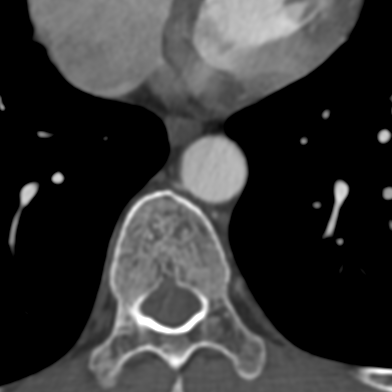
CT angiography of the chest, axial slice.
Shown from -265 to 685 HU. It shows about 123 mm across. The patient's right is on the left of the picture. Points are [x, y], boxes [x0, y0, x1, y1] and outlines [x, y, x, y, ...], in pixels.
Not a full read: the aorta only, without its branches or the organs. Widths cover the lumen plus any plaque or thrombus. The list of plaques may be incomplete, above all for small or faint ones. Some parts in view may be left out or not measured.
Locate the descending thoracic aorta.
[180, 137, 245, 202].
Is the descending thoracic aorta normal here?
Not aneurysmal, dissected or narrowed.
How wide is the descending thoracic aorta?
Diameter about 21 mm.
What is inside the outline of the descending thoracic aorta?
Patent lumen: near 390 HU.